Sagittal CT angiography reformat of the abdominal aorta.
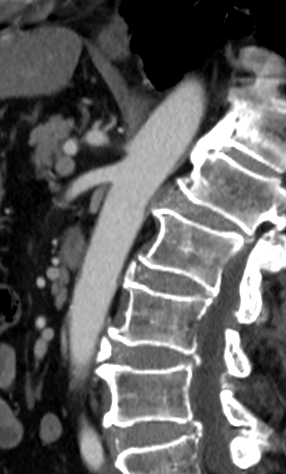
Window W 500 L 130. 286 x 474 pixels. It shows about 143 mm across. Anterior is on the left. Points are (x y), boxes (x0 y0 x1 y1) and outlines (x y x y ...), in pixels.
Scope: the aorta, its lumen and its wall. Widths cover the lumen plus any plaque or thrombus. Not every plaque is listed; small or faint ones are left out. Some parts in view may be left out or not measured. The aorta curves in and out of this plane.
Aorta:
Aorta from the diaphragm to the abdominal part outline (186 84 199 88 197 126 147 199 135 233 136 245 122 263 122 274 115 278 92 353 85 363 78 363 70 339 74 279 84 267 113 187 112 168 127 157 127 146 154 109): not aneurysmal, dissected or narrowed, up to about 24 mm wide on this picture. Non-calcified wall material: (134 243).
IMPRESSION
No aneurysm, dissection or stenosis here. Atherosclerosis, with non-calcified plaque or thrombus.